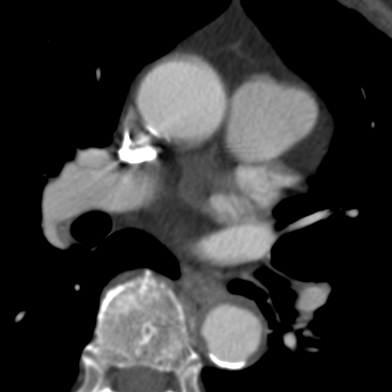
Transverse CT angiography image through the chest.
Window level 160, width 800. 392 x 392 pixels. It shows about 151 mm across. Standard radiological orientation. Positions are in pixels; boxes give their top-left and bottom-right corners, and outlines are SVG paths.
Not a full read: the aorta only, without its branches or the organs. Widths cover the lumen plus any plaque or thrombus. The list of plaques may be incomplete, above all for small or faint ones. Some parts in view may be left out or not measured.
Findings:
Ascending aorta outline M174 60L200 62L216 75L221 85L224 94L223 115L210 133L165 138L150 134L145 127V120L138 108L142 83L157 66Z: no aneurysm, dissection or stenosis, diameter about 32 mm. Contrast-filled lumen: near 330 HU.
Descending thoracic aorta outline M221 299L245 301L263 319V347L240 368L216 365L197 346V319L208 306Z: not aneurysmal, dissected or narrowed, measuring 27 by 26 mm. Contrast-filled lumen: (x=232, y=331). Non-calcified plaque or thrombus: (x=201, y=343), on the right side; (x=241, y=304), on the anterior side. Wall calcification: (x=233, y=366), along the posterior wall.
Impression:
No aneurysm, dissection or stenosis here. Atherosclerosis, with calcified and non-calcified wall material.